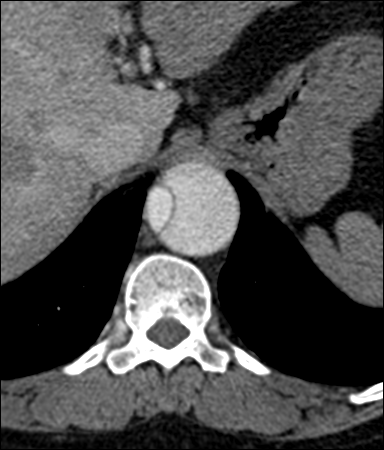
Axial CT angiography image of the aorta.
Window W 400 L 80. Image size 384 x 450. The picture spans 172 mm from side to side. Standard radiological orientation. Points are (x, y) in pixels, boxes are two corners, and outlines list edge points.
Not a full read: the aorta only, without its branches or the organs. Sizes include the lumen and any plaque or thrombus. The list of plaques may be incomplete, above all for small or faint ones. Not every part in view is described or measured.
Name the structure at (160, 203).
True lumen of the aorta.
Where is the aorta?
(147, 161)-(236, 254).
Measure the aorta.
About 41 mm across.
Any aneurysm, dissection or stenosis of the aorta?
Dissection, with two lumens.
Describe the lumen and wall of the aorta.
True lumen: outline (164, 184) (171, 187) (171, 196) (176, 207) (171, 209) (174, 215) (161, 227) (154, 229) (147, 218) (147, 201) (150, 191) (155, 186), on the right side. False lumen: outline (201, 162) (220, 173) (231, 187) (236, 200) (236, 222) (233, 233) (215, 251) (186, 254) (172, 249) (161, 238) (161, 230) (177, 210) (177, 195) (167, 181) (178, 175) (190, 179) (193, 174) (198, 173) (197, 164), about 160 HU.